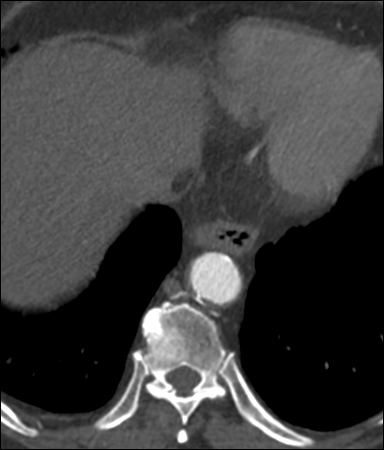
Transverse CT angiography image through the aorta.
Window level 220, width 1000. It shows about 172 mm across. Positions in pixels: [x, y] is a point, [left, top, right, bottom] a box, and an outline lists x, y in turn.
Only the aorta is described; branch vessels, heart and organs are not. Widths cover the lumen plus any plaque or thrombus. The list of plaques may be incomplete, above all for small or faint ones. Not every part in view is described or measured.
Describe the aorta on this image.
Aorta outline [204, 251, 217, 251, 228, 255, 242, 275, 242, 290, 239, 296, 226, 306, 210, 306, 198, 302, 192, 296, 192, 263]: single lumen, without aneurysm or stenosis, measuring 26 by 23 mm. Lumen: outline [201, 255, 218, 255, 237, 268, 240, 289, 232, 300, 224, 302, 221, 299, 213, 302, 206, 299, 203, 293, 194, 290, 191, 283, 192, 263]. Calcified plaque: [226, 258], along the anterior wall.